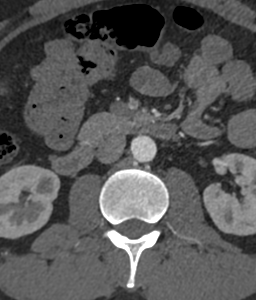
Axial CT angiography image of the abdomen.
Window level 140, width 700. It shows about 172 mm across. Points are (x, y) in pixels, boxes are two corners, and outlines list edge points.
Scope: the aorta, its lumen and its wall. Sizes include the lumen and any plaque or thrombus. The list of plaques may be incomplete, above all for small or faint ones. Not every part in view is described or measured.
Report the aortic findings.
Abdominal aorta (131, 136)-(155, 161): no aneurysm, dissection or stenosis, about 17 mm across.